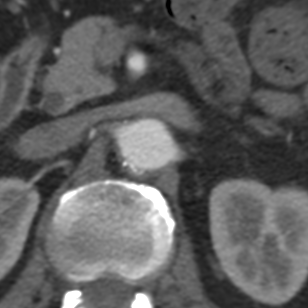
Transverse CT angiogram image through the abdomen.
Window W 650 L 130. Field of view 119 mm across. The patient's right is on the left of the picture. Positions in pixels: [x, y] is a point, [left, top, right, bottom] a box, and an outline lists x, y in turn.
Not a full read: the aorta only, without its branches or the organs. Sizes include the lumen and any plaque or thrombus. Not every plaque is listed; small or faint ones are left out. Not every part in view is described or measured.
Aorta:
Abdominal aorta [119, 119, 176, 174]: no aneurysm, dissection or stenosis, diameter about 22 mm.
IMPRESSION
No aneurysm, dissection or stenosis here.